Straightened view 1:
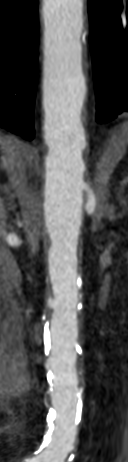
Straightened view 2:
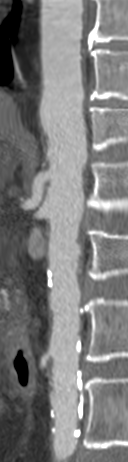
Straightened (curved planar) CT angiogram reformats of the aorta in two planes at right angles.
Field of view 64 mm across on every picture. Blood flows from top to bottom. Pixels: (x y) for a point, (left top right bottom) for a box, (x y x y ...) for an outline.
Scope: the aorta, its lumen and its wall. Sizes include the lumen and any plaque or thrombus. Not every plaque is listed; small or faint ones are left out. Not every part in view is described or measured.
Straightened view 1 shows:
Aorta from the descending thoracic part to the abdominal part (39 0 90 461): not aneurysmal, dissected or narrowed, greatest width here about 22 mm. Contrast-filled lumen: outline (44 0 80 0 81 3 81 26 78 38 79 62 84 80 84 92 78 114 81 133 46 117 45 67 47 57 45 55); outline (46 123 83 141 80 178 84 187 75 240 78 300 72 317 77 329 73 365 78 389 75 434 62 460 44 451 53 439 58 416 52 402 52 381 57 378 49 369 55 294 50 274 52 240 44 208 50 153). Non-calcified plaque or thrombus: outline (45 235 48 235 51 240 48 252 48 271 41 265 44 255 41 251 45 244 43 240); outline (84 44 88 52 87 78 82 75 80 62 81 46); (83 120). Wall calcification: (47 343); (49 376); (51 416); (78 349); (79 281); (79 407).
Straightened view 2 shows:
Aorta from the descending thoracic part to the abdominal part outline (42 0 86 0 88 6 82 73 89 113 82 126 89 173 77 227 85 243 79 285 85 294 77 302 84 403 72 461 49 461 52 417 44 407 52 403 44 402 51 359 44 321 48 195 36 128 45 118): not aneurysmal, dissected or narrowed, greatest width here about 22 mm. Contrast-filled lumen: (62 70). Non-calcified plaque or thrombus: (44 144); (81 244). Wall calcification: (50 283); (78 346); (80 408).
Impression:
No aneurysm, dissection or stenosis here. Atherosclerosis, with calcified plaque and non-calcified plaque or thrombus.